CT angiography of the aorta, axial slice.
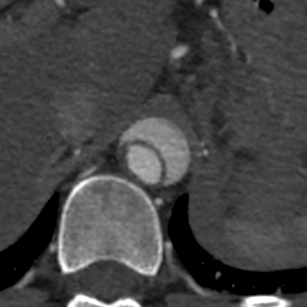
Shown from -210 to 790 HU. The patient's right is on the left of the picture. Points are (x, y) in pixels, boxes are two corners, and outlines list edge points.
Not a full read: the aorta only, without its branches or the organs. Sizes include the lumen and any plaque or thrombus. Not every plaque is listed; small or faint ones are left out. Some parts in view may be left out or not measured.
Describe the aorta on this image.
[{"segment": "aorta", "location": "outline (147, 118) (166, 120) (187, 143) (187, 167) (171, 183) (144, 183) (128, 167) (124, 131) (131, 124)", "finding": "dissection, with two lumens", "true lumen": "(144, 162), along the right posterior wall, near 410 HU", "false lumen": "outline (147, 118) (166, 120) (187, 143) (187, 167) (175, 181) (169, 180) (165, 166) (167, 162) (150, 140) (145, 137) (124, 140) (124, 131) (131, 124), on the left anterior side, near 330 HU"}]